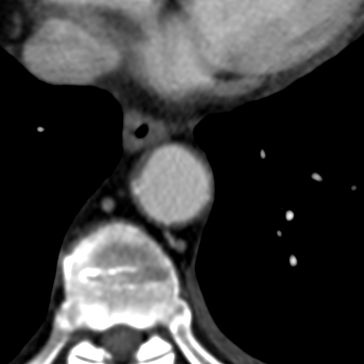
Axial CT angiography image of the chest.
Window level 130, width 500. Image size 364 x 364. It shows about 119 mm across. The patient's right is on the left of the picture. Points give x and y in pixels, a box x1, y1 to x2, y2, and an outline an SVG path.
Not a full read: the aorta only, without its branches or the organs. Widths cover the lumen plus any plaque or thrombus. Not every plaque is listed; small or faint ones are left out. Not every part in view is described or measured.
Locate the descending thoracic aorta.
x1=128 y1=143 x2=209 y2=223.
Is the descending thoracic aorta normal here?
Single lumen, without aneurysm or stenosis.
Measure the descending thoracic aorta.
Measuring 27 by 26 mm.
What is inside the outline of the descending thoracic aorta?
Contrast-filled lumen: about 210 HU. Non-calcified wall material: outline M148 149L152 154L142 175L131 177L134 163Z, on the right anterior side, near 30 HU.